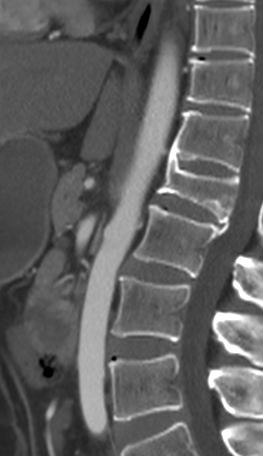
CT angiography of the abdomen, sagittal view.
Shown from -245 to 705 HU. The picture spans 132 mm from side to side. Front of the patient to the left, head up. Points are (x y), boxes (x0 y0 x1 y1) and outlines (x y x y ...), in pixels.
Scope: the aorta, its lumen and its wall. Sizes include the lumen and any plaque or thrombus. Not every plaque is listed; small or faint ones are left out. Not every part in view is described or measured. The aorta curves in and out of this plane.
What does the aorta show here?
Aorta from the diaphragm to the abdominal part outline (165 50 172 51 176 66 173 112 156 166 142 196 136 228 115 272 103 353 102 391 106 424 103 432 92 432 81 406 77 361 85 294 96 253 104 239 104 228 120 204 121 191 136 157 151 88): unremarkable, cut off-center by this plane.